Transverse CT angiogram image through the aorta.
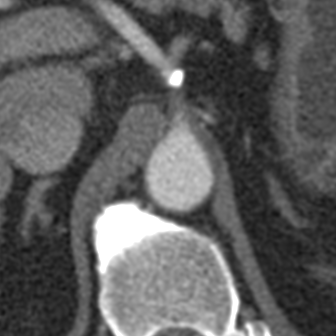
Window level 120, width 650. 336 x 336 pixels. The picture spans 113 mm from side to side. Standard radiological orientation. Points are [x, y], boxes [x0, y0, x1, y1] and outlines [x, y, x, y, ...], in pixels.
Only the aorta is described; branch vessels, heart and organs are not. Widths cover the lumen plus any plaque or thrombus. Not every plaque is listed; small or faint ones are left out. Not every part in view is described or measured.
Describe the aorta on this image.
Aorta: outline [175, 128, 185, 128, 194, 137, 212, 175, 208, 192, 185, 209, 173, 209, 159, 203, 149, 189, 149, 160]
- finding: single lumen, without aneurysm or stenosis
- size: short axis about 21 mm (oblique cut)